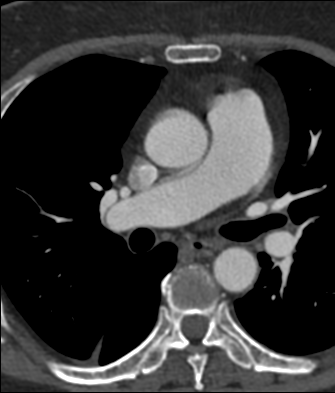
Axial CT angiography image of the chest.
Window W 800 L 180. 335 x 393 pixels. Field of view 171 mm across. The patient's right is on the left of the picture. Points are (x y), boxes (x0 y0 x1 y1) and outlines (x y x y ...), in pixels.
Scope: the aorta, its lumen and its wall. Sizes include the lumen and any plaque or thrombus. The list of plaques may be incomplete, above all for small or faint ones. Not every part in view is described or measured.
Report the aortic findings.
Ascending aorta: (147 114 206 165)
- finding: no aneurysm, dissection or stenosis
- size: 31 x 26 mm
Descending aorta: (216 249 254 289)
- finding: no aneurysm, dissection or stenosis
- size: 21 x 20 mm